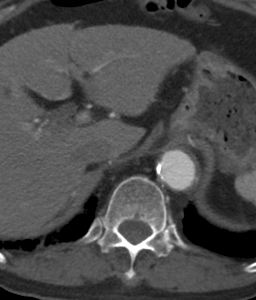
Axial CT angiogram image of the aorta.
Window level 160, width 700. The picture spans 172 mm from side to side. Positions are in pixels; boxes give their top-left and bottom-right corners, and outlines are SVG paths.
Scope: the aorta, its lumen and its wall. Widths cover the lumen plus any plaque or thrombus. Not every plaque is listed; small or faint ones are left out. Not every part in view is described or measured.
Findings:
Aorta outline M170 151L182 152L192 162L193 171L198 175V179L195 183H190L183 188H176L160 179V176L156 172V164Z: not aneurysmal, dissected or narrowed, 28 x 24 mm. Patent lumen: about 290 HU. Calcified plaque: (x=158, y=168), along the right wall.
Impression:
No aneurysm, dissection or stenosis here. Calcified plaque.